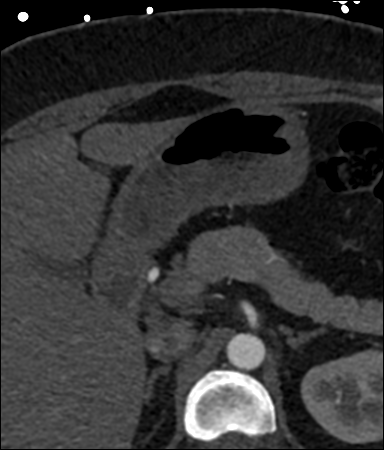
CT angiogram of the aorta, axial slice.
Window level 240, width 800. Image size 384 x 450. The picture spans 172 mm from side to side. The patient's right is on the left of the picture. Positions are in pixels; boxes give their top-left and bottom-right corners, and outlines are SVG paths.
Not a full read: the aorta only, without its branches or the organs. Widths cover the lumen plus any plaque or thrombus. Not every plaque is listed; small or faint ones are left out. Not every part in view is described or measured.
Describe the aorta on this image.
Aorta: x1=228 y1=335 x2=263 y2=368
- finding: normal
- size: 17 x 15 mm
- contrast-filled lumen: near 350 HU